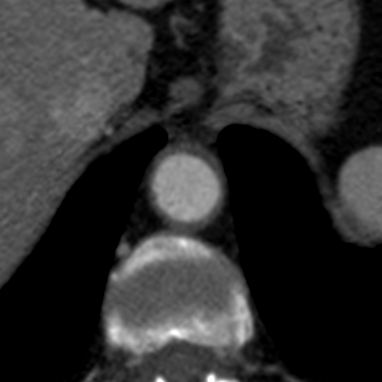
Transverse CT angiogram image through the aorta.
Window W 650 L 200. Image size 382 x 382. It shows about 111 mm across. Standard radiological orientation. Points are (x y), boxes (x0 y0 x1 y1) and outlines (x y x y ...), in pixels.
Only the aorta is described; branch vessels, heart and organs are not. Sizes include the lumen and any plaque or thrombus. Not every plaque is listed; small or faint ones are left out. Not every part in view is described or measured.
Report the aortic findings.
Aorta (156 157 217 220): no aneurysm, dissection or stenosis, about 19 mm across.